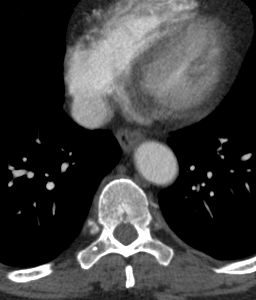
Transverse CT angiogram image through the chest.
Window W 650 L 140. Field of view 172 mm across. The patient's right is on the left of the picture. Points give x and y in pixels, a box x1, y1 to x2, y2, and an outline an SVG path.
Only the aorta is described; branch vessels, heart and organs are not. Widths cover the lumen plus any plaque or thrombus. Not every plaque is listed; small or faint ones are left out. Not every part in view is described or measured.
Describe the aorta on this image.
Descending aorta outline M146 142L157 143L171 152L175 160V173L169 181L157 183L147 179L139 171L135 153L137 149Z: single lumen, without aneurysm or stenosis, short axis about 24 mm (oblique cut).